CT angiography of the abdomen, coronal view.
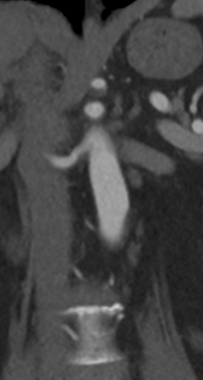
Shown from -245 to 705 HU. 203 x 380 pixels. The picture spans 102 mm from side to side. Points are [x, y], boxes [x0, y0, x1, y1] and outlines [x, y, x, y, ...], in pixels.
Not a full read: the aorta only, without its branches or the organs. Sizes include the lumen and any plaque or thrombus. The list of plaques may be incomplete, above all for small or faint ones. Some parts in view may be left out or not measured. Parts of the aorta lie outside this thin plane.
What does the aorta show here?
Abdominal aorta outline [93, 131, 98, 131, 105, 138, 116, 160, 127, 195, 128, 205, 117, 239, 108, 239, 102, 233, 96, 194, 90, 174, 91, 149, 81, 148]: not aneurysmal, dissected or narrowed, up to about 16 mm wide on this picture.